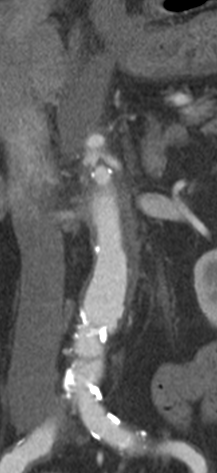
Coronal CT angiography reformat of the abdominal aorta.
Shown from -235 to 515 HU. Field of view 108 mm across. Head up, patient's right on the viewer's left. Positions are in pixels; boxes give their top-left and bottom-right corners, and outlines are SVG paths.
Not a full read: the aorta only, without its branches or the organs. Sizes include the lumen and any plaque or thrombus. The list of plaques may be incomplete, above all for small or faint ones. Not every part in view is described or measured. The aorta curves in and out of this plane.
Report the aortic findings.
Abdominal aorta: x1=79 y1=135 x2=137 y2=322
- finding: dissection
- size: up to about 24 mm wide on this picture
- true lumen: (x=107, y=288), near 300 HU
- false lumen: outline M88 146L98 148L122 169L129 196L127 213L137 227V276L126 310V258L115 196L102 191L94 198L95 248L81 212L79 164Z, near 60 HU
- wall calcification: (x=84, y=320); (x=97, y=249); (x=109, y=171)
Abdominal aorta: outline M87 310L117 311L116 322L121 323L102 351L106 371L98 379L101 399L97 403L105 412L97 418H82L75 403L61 397L75 361V335L82 321L89 320Z
- finding: single lumen, without aneurysm or stenosis
- size: only partly in this plane
- patent lumen: outline M88 311H117L120 314L112 331L106 324L97 328L102 347L101 373L94 384L83 385L104 411L97 418H83L79 405L71 397L79 378L77 361L88 358L75 351L78 332L92 323Z, near 300 HU
- non-calcified plaque or thrombus: (x=76, y=357), about 90 HU
- wall calcification: (x=71, y=381); (x=76, y=335); (x=85, y=321); (x=88, y=335); (x=96, y=391); (x=102, y=336)